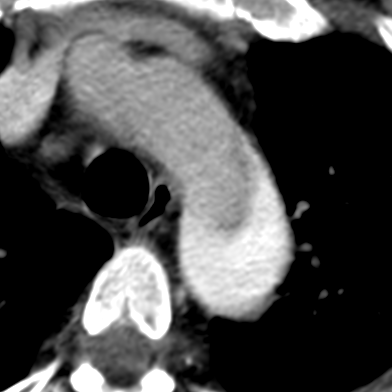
Axial CT angiogram image of the upper chest.
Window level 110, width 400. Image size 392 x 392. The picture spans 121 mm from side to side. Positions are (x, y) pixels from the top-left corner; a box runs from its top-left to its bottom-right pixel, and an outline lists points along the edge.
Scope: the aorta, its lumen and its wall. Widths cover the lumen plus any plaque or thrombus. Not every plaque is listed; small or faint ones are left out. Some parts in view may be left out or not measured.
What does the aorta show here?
Aortic arch: outline (102, 33) (130, 37) (158, 63) (178, 63) (215, 98) (259, 155) (283, 207) (289, 239) (289, 257) (283, 272) (261, 307) (225, 316) (199, 300) (180, 266) (180, 220) (184, 211) (180, 179) (159, 158) (128, 138) (96, 130) (75, 107) (67, 88) (69, 55) (80, 40)
- finding: partly dissected
- size: cut lengthwise, about 33 mm wide
- true lumen: (168, 122)
- false lumen: (232, 270), about 270 HU
- non-calcified wall material: (134, 50)